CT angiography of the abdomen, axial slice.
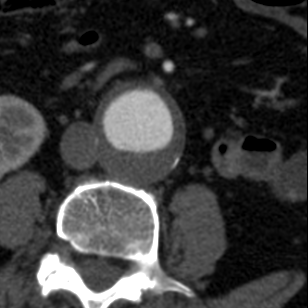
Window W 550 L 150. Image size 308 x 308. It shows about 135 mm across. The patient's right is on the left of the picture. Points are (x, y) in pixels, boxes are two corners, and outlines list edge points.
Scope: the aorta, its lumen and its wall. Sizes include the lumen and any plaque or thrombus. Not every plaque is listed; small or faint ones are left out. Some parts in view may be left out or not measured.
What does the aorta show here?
Abdominal aorta (94, 84)-(185, 178): aneurysmal, about 41 mm across. Patent lumen: outline (145, 90) (154, 94) (168, 112) (171, 134) (164, 145) (153, 149) (119, 148) (106, 135) (106, 112) (111, 104) (123, 95). Non-calcified plaque or thrombus: (141, 164), nearly circumferential.